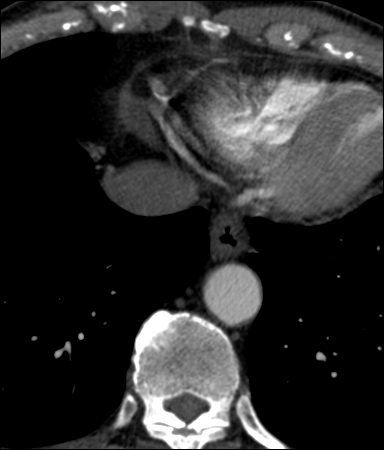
Transverse CT angiogram image through the chest.
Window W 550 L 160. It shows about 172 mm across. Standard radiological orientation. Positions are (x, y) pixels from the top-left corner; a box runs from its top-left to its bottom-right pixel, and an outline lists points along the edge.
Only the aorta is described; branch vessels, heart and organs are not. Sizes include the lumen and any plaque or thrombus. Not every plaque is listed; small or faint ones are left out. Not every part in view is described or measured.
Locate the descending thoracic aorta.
(206, 266)-(258, 323).
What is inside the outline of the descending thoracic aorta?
Lumen: about 230 HU.
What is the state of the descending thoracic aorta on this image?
Single lumen, without aneurysm or stenosis.
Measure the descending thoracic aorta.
Diameter about 25 mm.